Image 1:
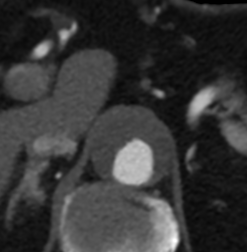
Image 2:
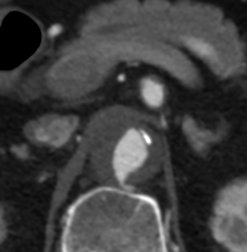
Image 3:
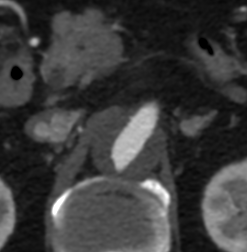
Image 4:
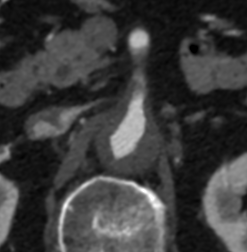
Consecutive axial CT angiogram images running from head to feet.
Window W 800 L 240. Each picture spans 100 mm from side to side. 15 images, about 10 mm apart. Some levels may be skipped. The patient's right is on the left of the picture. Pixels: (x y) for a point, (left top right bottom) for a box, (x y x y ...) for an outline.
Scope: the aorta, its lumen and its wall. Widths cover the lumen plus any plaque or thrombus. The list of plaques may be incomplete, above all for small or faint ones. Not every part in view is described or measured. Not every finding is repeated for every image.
Image 4. Abdominal aorta (98 101 162 173): non-enhancing wall thickening beside a narrowed lumen, about 27 mm across. Patent lumen: (128 134), on the anterior side, 35% of the cross-section. Wall thickening: (151 148), nearly circumferential.
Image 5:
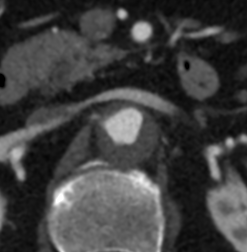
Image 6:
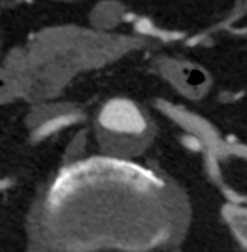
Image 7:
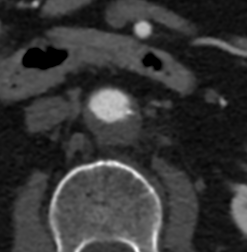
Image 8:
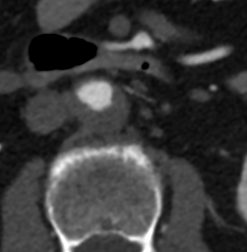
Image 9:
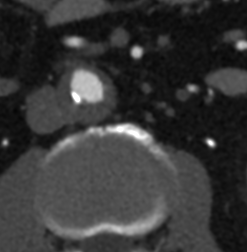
Image 7. Abdominal aorta (85 86 142 145): non-enhancing thickening of the wall that narrows the lumen, short axis about 22 mm (oblique cut). Patent lumen: (108 105), on the anterior side, 35% of the cross-section. Wall thickening: (121 132), along the posterior wall.
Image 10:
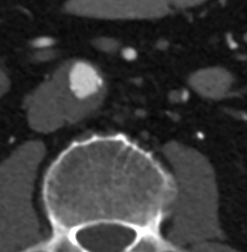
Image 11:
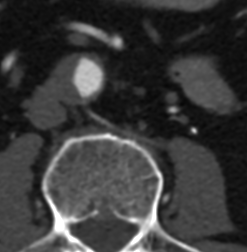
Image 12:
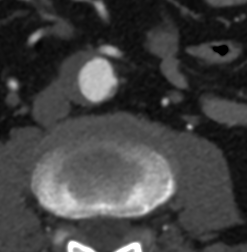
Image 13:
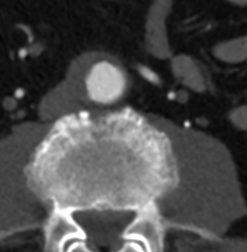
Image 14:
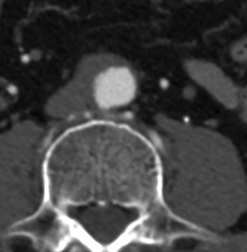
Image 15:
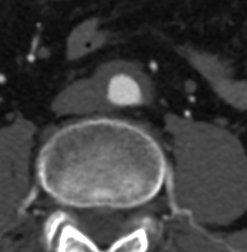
Image 12. Abdominal aorta (60 51 114 107): non-enhancing wall thickening beside the lumen, about 22 mm across. Patent lumen: (96 79), on the left side, taking 55% of the vessel's area. Wall thickening: (70 74), along the right wall.
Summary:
Non-enhancing wall thickening of the aorta, seen from images 1 to 15. Aortic wall calcification.